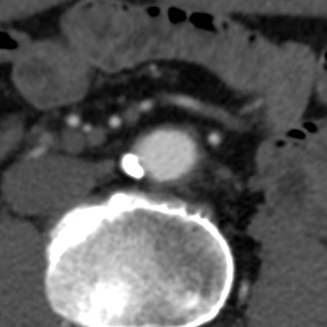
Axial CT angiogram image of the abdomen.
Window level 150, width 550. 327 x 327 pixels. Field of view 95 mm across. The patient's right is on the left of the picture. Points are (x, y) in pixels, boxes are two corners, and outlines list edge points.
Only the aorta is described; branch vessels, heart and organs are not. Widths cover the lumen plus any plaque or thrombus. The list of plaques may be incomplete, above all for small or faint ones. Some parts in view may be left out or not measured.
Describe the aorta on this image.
Abdominal aorta: outline (165, 123) (186, 125) (200, 137) (200, 170) (177, 184) (129, 175) (123, 169) (123, 156) (136, 148) (152, 127)
- finding: not aneurysmal, dissected or narrowed
- size: about 18 mm wide, cut at a slant
- patent lumen: (167, 155)
- non-calcified wall material: (199, 160), on the left side
- calcified plaque: (136, 171), on the right side